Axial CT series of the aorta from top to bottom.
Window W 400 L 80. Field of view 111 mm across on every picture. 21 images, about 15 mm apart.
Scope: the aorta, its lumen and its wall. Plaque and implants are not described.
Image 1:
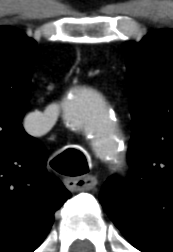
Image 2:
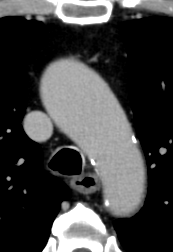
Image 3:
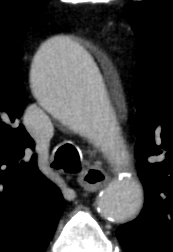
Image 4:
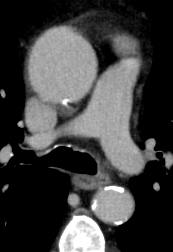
Images 1-4 pass through the ascending aorta, aortic arch and descending aorta.
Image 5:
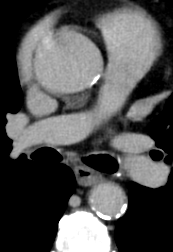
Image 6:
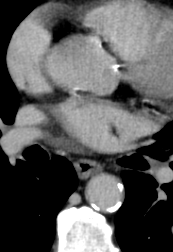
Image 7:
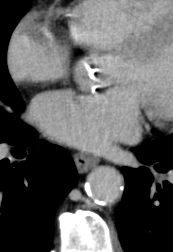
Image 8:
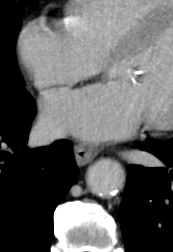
Images 5-8 pass through the ascending aorta and descending aorta.
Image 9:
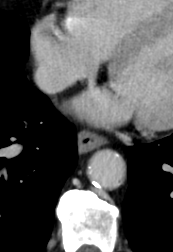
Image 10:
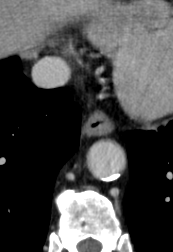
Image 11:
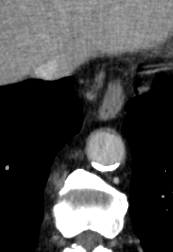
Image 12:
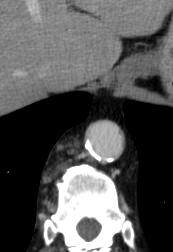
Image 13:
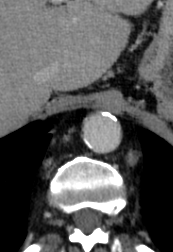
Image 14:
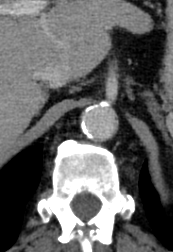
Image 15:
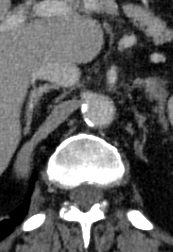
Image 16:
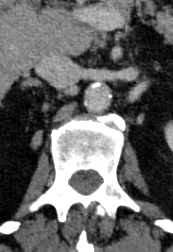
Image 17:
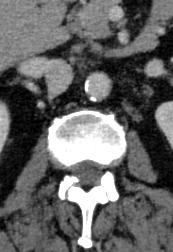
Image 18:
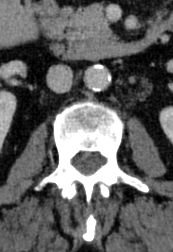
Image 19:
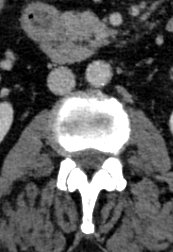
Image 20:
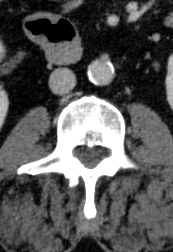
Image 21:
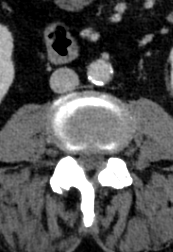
Images 17-21 pass through the abdominal aorta.
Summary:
Venous phase. The aortic blood measures about 140 HU. No aneurysm or dissection.